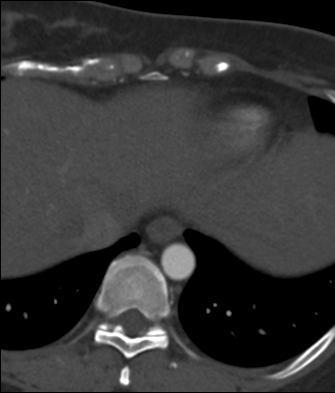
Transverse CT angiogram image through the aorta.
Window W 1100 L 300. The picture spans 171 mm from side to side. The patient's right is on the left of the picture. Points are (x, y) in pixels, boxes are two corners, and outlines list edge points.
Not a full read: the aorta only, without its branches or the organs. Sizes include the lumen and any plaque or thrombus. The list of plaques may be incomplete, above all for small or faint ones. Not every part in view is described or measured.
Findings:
Aorta (162, 245)-(193, 278): unremarkable, about 17 mm across.
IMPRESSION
Normal aorta here.